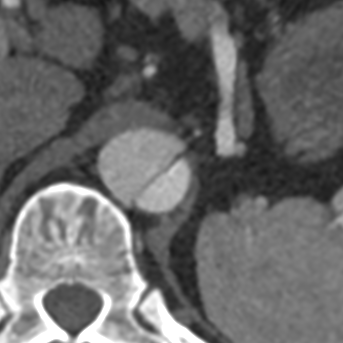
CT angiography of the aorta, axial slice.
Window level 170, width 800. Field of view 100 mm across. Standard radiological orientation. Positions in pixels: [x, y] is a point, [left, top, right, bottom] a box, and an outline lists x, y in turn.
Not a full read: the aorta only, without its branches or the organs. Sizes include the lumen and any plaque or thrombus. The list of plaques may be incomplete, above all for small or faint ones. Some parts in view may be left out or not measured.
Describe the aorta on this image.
Aorta [100, 130, 189, 212]: dissected, with a true and a false lumen, 27 x 23 mm. True lumen: [164, 191], along the left posterior wall. False lumen: outline [138, 130, 173, 137, 180, 149, 136, 198, 124, 203, 103, 180, 100, 154, 115, 137], on the right anterior side, near 250 HU.